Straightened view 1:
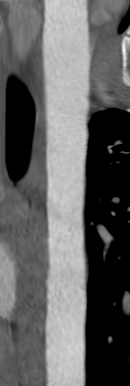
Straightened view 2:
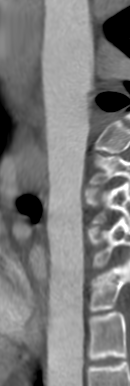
CT angiogram: the aorta straightened along its center line, two perpendicular views.
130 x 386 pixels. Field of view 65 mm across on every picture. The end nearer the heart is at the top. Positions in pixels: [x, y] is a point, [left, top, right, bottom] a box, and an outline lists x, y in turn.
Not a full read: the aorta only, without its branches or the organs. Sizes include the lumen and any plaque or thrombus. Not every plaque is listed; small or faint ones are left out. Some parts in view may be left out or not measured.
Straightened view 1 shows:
Aorta from the ascending part to the descending thoracic part outline [44, 0, 86, 0, 90, 60, 88, 62, 89, 89, 88, 109, 85, 114, 86, 136, 81, 203, 85, 295, 83, 385, 47, 385, 45, 329, 48, 302, 47, 277, 50, 266, 47, 216, 47, 101, 42, 46, 45, 20]: unremarkable, greatest width here about 24 mm.
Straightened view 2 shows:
Aorta from the ascending part to the descending thoracic part outline [44, 0, 87, 0, 93, 44, 93, 73, 90, 80, 92, 87, 87, 93, 86, 101, 89, 130, 86, 136, 80, 186, 81, 240, 83, 243, 81, 385, 47, 385, 51, 251, 47, 230, 50, 210, 48, 207, 50, 181, 47, 163, 47, 121, 41, 67, 45, 24]: unremarkable, greatest width here about 26 mm.
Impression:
Normal aorta here.